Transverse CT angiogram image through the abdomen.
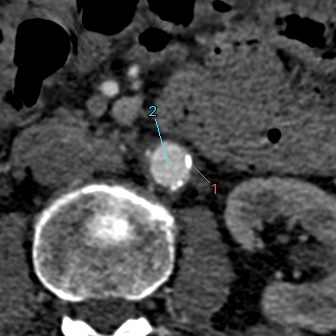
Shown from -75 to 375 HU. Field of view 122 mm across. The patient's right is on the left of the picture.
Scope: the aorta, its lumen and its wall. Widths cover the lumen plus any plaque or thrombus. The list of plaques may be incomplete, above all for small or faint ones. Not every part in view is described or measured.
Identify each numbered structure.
1. Calcified plaque in the abdominal aorta.
2. Patent lumen of the abdominal aorta.
No aneurysm, dissection or stenosis here. Atherosclerosis, with aortic wall calcification.